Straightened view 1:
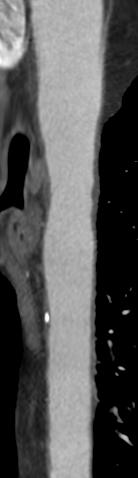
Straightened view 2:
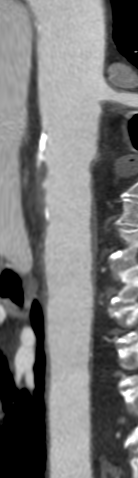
Straightened (curved planar) CT angiogram reformats of the aorta in two planes at right angles.
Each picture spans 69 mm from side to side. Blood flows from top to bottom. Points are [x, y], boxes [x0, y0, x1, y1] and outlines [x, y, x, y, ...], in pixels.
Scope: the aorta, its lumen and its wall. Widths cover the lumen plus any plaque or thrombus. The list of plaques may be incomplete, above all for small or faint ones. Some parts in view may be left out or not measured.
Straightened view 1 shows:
Aorta from the ascending part to the descending thoracic part: [32, 0, 101, 477]
- finding: not aneurysmal, dissected or narrowed
- size: up to about 32 mm wide on this picture
- non-calcified plaque or thrombus: [47, 309]
- calcified plaque: [47, 317]
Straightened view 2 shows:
Aorta from the ascending part to the descending thoracic part: outline [28, 0, 100, 1, 101, 74, 114, 92, 98, 102, 95, 152, 87, 168, 88, 226, 97, 239, 86, 362, 90, 477, 51, 477, 44, 208, 49, 166, 38, 158, 39, 34]
- finding: single lumen, without aneurysm or stenosis
- size: up to about 32 mm wide on this picture
- non-calcified plaque or thrombus: [93, 244]
- calcified plaque: [42, 143]; [47, 214]
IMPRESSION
No aneurysm, dissection or stenosis here. Atherosclerosis, with calcified plaque and non-calcified plaque or thrombus.